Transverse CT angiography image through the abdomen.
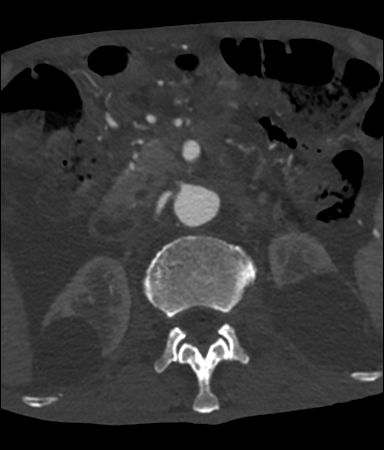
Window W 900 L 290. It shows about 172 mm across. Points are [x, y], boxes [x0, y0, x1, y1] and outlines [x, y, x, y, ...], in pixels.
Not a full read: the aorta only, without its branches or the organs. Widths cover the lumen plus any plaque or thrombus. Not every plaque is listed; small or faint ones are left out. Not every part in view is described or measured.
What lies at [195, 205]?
Lumen of the abdominal aorta.
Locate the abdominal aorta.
Outline [184, 185, 200, 186, 216, 195, 216, 211, 205, 222, 189, 225, 176, 214, 174, 203].
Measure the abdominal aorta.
19 x 18 mm.
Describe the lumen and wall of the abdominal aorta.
Lumen: about 420 HU.
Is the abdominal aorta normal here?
Not aneurysmal, dissected or narrowed.